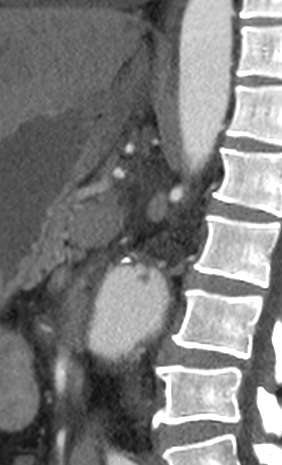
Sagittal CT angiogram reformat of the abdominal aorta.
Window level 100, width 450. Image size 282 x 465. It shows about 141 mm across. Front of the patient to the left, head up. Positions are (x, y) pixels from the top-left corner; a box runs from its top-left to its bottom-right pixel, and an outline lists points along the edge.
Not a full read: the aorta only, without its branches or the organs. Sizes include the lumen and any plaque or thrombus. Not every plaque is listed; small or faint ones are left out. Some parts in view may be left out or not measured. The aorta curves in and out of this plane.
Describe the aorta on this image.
Aorta from the descending thoracic part to the abdominal part (179, 0)-(232, 166): single lumen, without aneurysm or stenosis, greatest width here about 26 mm.
Abdominal aorta (83, 262)-(169, 369): aneurysmal dilatation, cut off-center by this plane. Non-calcified plaque or thrombus: outline (139, 340) (144, 341) (139, 350) (132, 353) (131, 359) (120, 361) (117, 369) (113, 368) (111, 361) (95, 358) (97, 352) (108, 357) (118, 357) (121, 352) (125, 355); outline (142, 265) (151, 268) (147, 281) (140, 281) (138, 278) (142, 272).